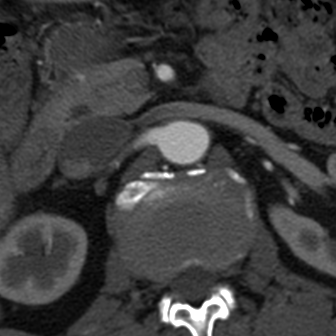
Transverse CT angiogram image through the abdomen.
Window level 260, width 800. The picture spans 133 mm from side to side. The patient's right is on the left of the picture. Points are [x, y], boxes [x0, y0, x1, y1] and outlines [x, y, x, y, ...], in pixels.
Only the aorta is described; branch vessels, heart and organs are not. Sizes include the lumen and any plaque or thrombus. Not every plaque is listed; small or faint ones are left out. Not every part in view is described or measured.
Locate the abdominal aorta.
[150, 117, 210, 168].
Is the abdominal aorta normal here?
No aneurysm, dissection or stenosis.
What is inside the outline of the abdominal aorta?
Lumen: about 380 HU.
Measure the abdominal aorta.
23 x 20 mm.